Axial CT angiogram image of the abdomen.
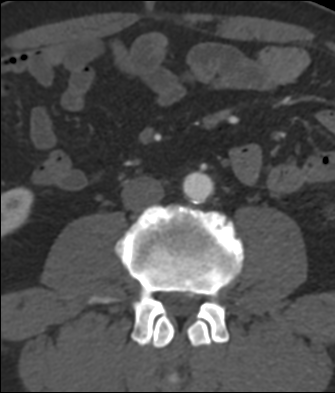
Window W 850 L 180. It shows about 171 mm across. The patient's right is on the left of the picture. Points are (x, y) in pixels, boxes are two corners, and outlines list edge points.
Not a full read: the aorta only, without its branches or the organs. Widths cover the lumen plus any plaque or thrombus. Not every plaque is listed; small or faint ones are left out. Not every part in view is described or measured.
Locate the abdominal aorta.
(185, 174)-(211, 203).
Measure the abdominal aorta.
Measuring 16 by 14 mm.
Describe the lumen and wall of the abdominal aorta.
Lumen: about 310 HU.
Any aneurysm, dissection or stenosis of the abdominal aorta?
No aneurysm, dissection or stenosis.